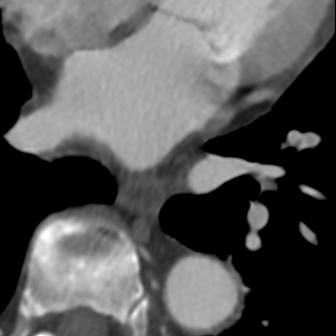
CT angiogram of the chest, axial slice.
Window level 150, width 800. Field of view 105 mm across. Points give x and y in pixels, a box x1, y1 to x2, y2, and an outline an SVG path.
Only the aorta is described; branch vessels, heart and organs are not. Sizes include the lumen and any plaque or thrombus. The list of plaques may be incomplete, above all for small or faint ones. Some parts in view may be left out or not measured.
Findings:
Descending thoracic aorta x1=169 y1=257 x2=241 y2=327: single lumen, without aneurysm or stenosis, 23 x 22 mm.
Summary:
No aneurysm, dissection or stenosis here.